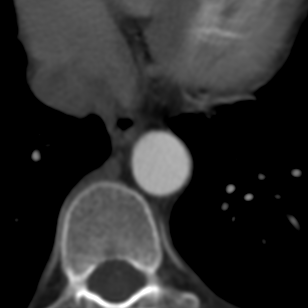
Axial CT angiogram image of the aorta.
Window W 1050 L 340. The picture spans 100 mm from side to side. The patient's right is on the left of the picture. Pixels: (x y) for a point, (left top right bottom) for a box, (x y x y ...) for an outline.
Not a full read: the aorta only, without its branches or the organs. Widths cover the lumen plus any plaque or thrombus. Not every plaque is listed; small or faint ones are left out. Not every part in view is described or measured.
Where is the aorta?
(132 131 189 195).
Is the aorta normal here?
Unremarkable.
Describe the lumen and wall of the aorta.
Contrast-filled lumen: about 520 HU.
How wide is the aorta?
Measuring 21 by 19 mm.